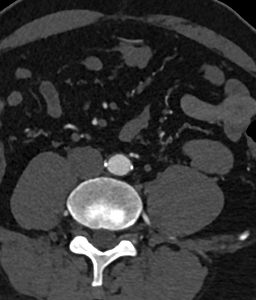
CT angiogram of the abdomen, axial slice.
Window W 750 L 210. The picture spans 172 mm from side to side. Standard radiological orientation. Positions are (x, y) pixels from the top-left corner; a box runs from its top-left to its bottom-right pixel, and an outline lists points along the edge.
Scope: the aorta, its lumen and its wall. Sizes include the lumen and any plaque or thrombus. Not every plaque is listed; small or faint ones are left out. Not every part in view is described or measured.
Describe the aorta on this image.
Abdominal aorta: outline (117, 154) (126, 157) (131, 164) (131, 168) (124, 174) (115, 174) (104, 166) (104, 160) (108, 156)
- finding: not aneurysmal, dissected or narrowed
- size: short axis about 14 mm (oblique cut)
- lumen: about 340 HU
- wall calcification: (105, 164), on the right side; (131, 167), on the left side